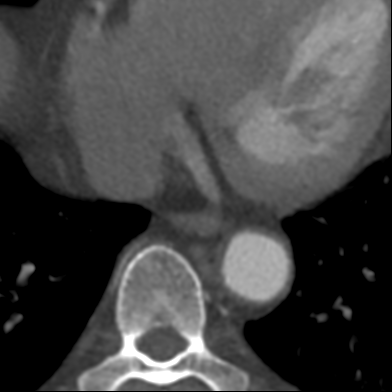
Transverse CT angiogram image through the chest.
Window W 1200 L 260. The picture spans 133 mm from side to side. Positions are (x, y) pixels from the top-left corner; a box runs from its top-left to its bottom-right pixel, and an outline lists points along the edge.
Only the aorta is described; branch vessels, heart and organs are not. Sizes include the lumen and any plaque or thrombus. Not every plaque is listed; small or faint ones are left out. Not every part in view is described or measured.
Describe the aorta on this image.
[{"segment": "descending thoracic aorta", "location": "outline (248, 226) (264, 226) (278, 232) (288, 242) (294, 256) (294, 272) (288, 286) (278, 296) (264, 302) (248, 302) (234, 296) (224, 286) (218, 272) (218, 256) (224, 242) (234, 232)", "finding": "single lumen, without aneurysm or stenosis", "size": "about 26 mm across", "contrast-filled lumen": "(255, 267), near 460 HU", "non-calcified plaque or thrombus": "outline (248, 226) (264, 226) (278, 232) (288, 242) (294, 260) (289, 261) (280, 243) (250, 233), along the left anterior wall, near 60 HU"}]